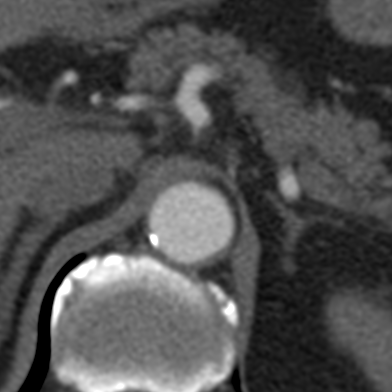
Transverse CT angiogram image through the aorta.
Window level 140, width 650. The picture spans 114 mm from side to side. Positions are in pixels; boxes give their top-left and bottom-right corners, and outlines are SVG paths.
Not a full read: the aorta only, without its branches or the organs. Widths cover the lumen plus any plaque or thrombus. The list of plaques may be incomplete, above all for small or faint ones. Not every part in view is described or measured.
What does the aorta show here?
Aorta outline M182 184H196L212 191L224 203L231 219V235L226 243L193 264L172 261L147 240L151 208L173 186Z: no aneurysm, dissection or stenosis, 24 x 23 mm. Wall calcification: (x=153, y=238), along the right wall.